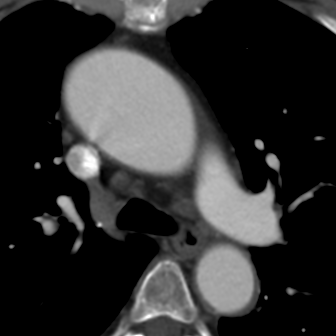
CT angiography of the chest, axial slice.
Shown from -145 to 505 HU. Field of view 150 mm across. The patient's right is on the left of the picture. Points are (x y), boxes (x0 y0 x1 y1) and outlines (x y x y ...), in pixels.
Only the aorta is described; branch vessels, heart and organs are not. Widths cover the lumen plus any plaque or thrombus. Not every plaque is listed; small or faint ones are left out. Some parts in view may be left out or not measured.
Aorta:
Ascending aorta (67 51 193 171): aneurysmal dilatation, short axis about 45 mm (oblique cut).
Descending aorta (197 247 256 314): no aneurysm, dissection or stenosis, about 25 mm wide, cut at a slant. Non-calcified plaque or thrombus: outline (253 291 256 291 256 297 252 306 240 314 232 314 232 310 240 309 248 302), along the left posterior wall.
Summary:
Aneurysm of the ascending aorta. Non-calcified plaque or thrombus.